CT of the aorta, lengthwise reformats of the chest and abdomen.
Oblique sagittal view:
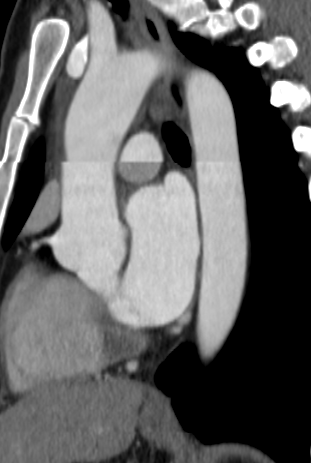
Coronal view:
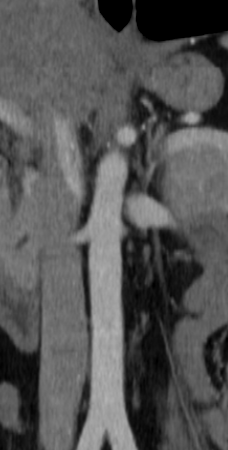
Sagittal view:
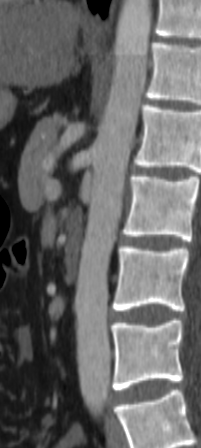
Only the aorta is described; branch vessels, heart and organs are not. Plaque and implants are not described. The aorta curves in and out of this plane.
Impression:
This is an arterial-phase CT angiogram. Attenuation in the aorta is near 220 HU. Normal aorta of an adult under 30.